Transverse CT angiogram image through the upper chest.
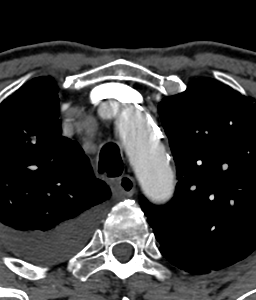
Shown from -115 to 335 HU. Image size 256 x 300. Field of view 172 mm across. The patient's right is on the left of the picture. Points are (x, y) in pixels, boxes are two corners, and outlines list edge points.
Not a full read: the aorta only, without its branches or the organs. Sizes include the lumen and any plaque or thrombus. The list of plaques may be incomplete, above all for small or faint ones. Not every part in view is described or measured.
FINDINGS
Aortic arch outline (110, 98) (141, 106) (160, 130) (162, 134) (160, 143) (169, 155) (168, 165) (172, 172) (172, 189) (167, 198) (152, 199) (144, 192) (122, 143) (117, 128) (117, 118) (106, 114) (105, 107): no aneurysm, dissection or stenosis, seen along its length, about 25 mm in width. Contrast-filled lumen: about 210 HU. Calcified plaque: (157, 130); (168, 157).
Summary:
No aneurysm, dissection or stenosis here. Atherosclerosis, with aortic wall calcification.